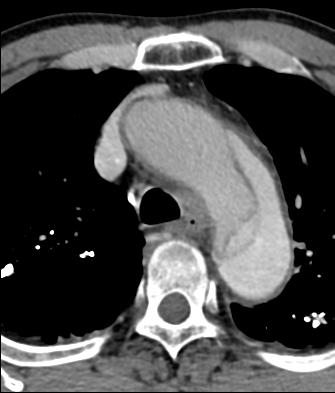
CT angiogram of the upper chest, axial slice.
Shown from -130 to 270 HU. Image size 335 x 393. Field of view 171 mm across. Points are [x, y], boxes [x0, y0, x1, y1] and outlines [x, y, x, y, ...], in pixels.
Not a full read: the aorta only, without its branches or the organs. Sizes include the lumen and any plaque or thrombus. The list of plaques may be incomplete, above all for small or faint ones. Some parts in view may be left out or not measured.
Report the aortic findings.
Aortic arch outline [169, 101, 198, 107, 209, 114, 243, 142, 273, 181, 289, 240, 290, 261, 282, 281, 263, 298, 240, 295, 220, 275, 214, 260, 216, 225, 202, 197, 184, 181, 154, 165, 134, 147, 134, 140]: partly dissected, cut lengthwise, about 38 mm wide. True lumen: outline [169, 101, 183, 103, 186, 111, 188, 105, 201, 109, 224, 132, 236, 136, 244, 168, 233, 151, 232, 165, 252, 196, 260, 198, 262, 220, 257, 235, 234, 254, 221, 258, 215, 245, 216, 221, 206, 201, 134, 146, 134, 140], near 130 HU. False lumen: outline [239, 139, 273, 181, 289, 240, 286, 274, 263, 298, 247, 298, 233, 290, 220, 275, 217, 264, 236, 254, 258, 235, 265, 211, 246, 173], about 180 HU.